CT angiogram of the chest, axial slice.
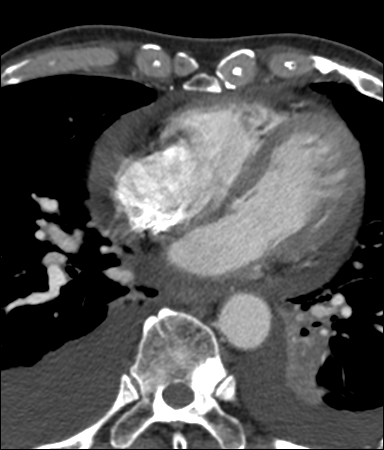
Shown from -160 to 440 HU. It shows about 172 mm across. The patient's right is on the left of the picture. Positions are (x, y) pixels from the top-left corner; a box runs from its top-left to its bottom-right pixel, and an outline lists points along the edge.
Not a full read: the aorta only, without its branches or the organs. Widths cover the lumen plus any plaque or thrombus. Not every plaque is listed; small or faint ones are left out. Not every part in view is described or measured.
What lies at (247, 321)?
Contrast-filled lumen of the descending thoracic aorta.
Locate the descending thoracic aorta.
Outline (239, 294) (257, 297) (269, 312) (266, 335) (252, 347) (234, 344) (219, 327) (224, 307).
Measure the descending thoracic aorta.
Measuring 24 by 22 mm.
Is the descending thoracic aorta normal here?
No aneurysm, dissection or stenosis.
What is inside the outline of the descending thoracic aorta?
Contrast-filled lumen: near 250 HU.